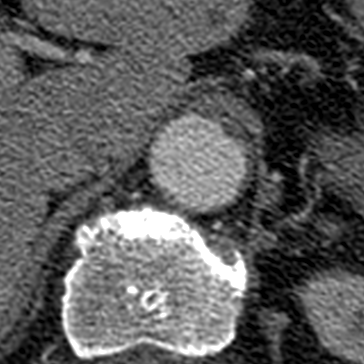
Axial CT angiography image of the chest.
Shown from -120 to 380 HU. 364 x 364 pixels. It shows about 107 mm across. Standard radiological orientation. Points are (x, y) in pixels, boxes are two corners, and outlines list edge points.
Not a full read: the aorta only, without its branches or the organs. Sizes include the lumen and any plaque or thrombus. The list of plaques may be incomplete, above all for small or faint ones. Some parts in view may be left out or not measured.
FINDINGS
Descending aorta (152, 113)-(246, 210): no aneurysm, dissection or stenosis, about 28 mm across.
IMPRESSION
No aneurysm, dissection or stenosis here.